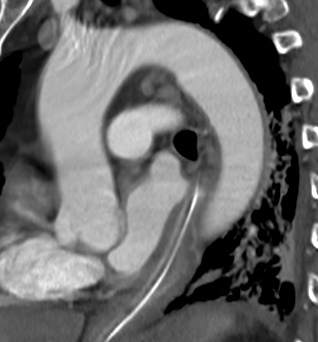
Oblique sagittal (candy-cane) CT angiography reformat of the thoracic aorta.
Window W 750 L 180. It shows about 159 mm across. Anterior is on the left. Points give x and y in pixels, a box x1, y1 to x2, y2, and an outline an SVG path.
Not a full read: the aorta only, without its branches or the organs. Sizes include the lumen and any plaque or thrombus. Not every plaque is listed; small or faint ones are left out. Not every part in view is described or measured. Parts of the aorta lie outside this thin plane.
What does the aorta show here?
Aorta from the ascending part to the descending thoracic part outline M166 23L212 38L247 82L262 128L255 189L233 220L207 232L205 219L223 167L219 136L173 71L144 62L123 78L101 116V147L120 220L55 222L62 202L59 169L42 129L39 99L58 41L82 28L126 31Z: borderline calibre in the ascending part; not dissected or narrowed, up to about 36 mm wide on this picture.